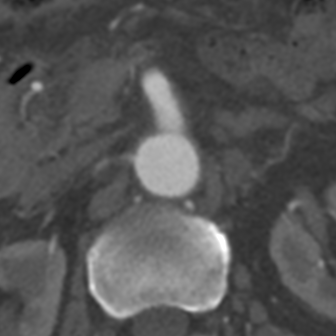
Transverse CT angiogram image through the abdomen.
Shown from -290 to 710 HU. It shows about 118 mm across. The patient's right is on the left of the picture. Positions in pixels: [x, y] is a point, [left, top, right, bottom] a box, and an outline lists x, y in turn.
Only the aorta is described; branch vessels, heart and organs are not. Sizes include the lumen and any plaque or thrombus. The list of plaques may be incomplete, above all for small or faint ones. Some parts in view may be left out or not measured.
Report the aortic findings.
Abdominal aorta outline [167, 133, 177, 133, 196, 158, 196, 177, 180, 193, 159, 193, 149, 189, 136, 168, 140, 148, 149, 139]: no aneurysm, dissection or stenosis, measuring 22 by 21 mm. Lumen: about 400 HU.